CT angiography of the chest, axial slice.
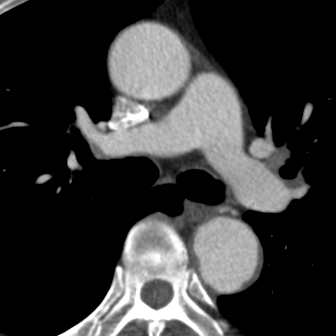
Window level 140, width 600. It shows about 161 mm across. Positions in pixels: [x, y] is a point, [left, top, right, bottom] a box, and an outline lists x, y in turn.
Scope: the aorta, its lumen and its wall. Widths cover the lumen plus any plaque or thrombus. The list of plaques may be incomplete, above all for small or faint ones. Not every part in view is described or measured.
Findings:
Ascending aorta [112, 23, 188, 98]: slightly wide (borderline), with no dissection or stenosis, measuring 37 by 36 mm.
Descending thoracic aorta [194, 217, 256, 292]: mild dilatation, diameter about 33 mm.
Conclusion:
Borderline calibre of the ascending aorta. Mild dilatation of the descending thoracic aorta.